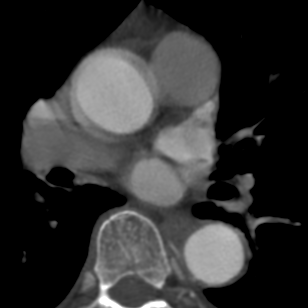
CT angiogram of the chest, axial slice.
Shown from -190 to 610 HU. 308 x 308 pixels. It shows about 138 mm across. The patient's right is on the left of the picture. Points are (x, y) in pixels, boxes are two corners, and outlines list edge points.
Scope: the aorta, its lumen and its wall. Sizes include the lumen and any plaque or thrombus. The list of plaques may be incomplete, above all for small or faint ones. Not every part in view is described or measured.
FINDINGS
Proximal ascending aorta (70, 49)-(157, 133): borderline in width, below aneurysm size; no dissection or stenosis, about 39 mm across. Lumen: about 320 HU.
Descending thoracic aorta (184, 224)-(243, 284): not aneurysmal, dissected or narrowed, about 27 mm across. Lumen: near 340 HU.
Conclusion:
Borderline calibre of the proximal ascending aorta.